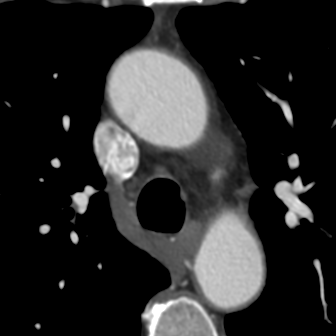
Axial CT angiography image of the chest.
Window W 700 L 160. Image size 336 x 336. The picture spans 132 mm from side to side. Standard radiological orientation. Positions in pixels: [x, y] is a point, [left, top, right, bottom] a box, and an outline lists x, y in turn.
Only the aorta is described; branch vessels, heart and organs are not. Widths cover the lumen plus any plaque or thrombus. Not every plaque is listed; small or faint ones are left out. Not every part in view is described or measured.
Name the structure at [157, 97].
Contrast-filled lumen of the ascending aorta.
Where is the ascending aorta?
Outline [141, 52, 158, 53, 179, 62, 198, 84, 203, 98, 203, 123, 189, 142, 165, 144, 152, 141, 124, 122, 110, 103, 110, 80, 117, 67, 126, 57].
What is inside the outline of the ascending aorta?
Contrast-filled lumen: about 330 HU.
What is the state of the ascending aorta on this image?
Not aneurysmal, dissected or narrowed.
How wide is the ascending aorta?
Short axis about 32 mm (oblique cut).
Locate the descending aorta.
Outline [223, 220, 235, 220, 247, 232, 261, 266, 261, 278, 254, 292, 247, 299, 228, 305, 214, 302, 204, 292, 197, 275, 197, 258, 202, 246, 211, 230].
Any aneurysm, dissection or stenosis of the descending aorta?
No aneurysm, dissection or stenosis.
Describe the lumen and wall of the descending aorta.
Contrast-filled lumen: near 340 HU.
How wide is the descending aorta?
About 25 mm wide, cut at a slant.